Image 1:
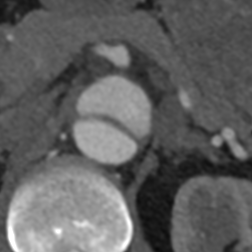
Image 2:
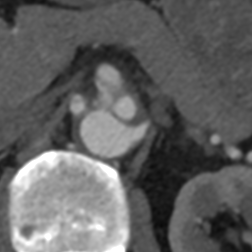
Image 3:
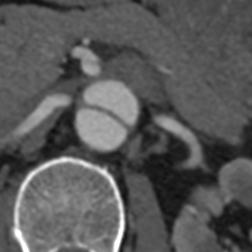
CT angiography of the aorta, axial stack going downward.
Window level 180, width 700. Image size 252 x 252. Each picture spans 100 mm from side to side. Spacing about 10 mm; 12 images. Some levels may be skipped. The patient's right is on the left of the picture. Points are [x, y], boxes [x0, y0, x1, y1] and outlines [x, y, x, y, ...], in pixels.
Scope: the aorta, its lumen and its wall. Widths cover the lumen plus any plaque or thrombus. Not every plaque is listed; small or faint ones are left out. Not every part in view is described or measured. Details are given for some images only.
Image 3. Abdominal aorta [76, 82, 136, 152]: dissected, with a true and a false lumen, measuring 30 by 22 mm. True lumen: [100, 130], along the right posterior wall. False lumen: [114, 97], along the left anterior wall, about 280 HU.
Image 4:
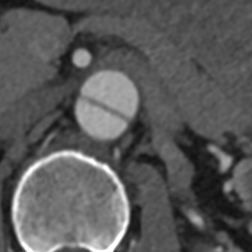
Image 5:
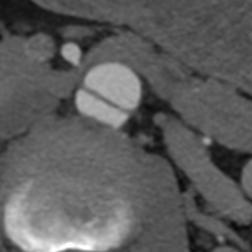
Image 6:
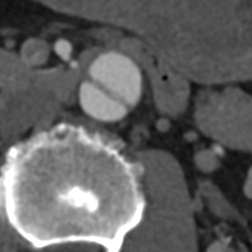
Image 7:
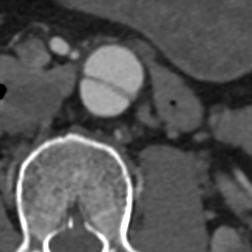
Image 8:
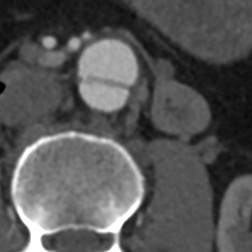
Image 6. Abdominal aorta [81, 53, 139, 120]: dissected, with a true and a false lumen, 28 x 22 mm. True lumen: [98, 104], along the right posterior wall. False lumen: [118, 74], along the left anterior wall, near 280 HU.
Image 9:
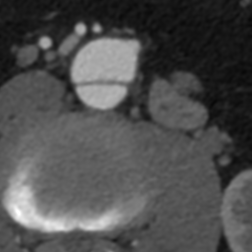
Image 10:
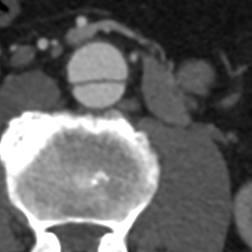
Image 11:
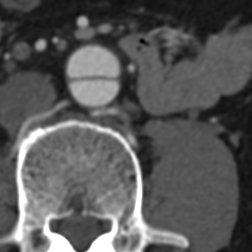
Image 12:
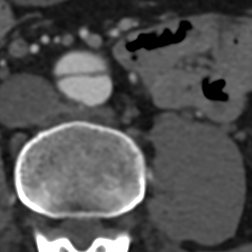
Image 10. Abdominal aorta [69, 43, 126, 106]: dissection, measuring 26 by 23 mm. True lumen: [98, 95], on the posterior side. False lumen: [97, 61], along the anterior wall, near 280 HU.
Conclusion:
Dissection of the aorta, seen from images 1 to 12, widest on image 1 (short axis about 28 mm).